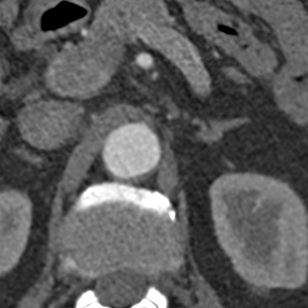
CT angiography of the abdomen, axial slice.
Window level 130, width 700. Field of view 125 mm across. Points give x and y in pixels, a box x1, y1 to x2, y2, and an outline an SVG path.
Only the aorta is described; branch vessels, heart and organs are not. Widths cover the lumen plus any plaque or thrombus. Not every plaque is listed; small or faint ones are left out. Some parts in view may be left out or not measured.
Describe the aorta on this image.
[{"segment": "abdominal aorta", "location": "outline M136 123H143L158 137L160 156L143 173L133 176L115 175L105 162L106 140L120 126Z", "finding": "single lumen, without aneurysm or stenosis", "size": "24 x 21 mm"}]